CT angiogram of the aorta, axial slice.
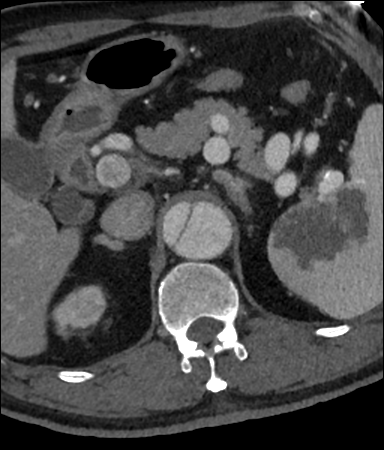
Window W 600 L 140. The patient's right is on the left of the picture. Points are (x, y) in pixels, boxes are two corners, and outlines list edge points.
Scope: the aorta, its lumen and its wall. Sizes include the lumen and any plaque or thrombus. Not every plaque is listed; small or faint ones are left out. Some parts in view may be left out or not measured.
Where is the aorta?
(161, 201)-(233, 258).
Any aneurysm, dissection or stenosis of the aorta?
Dissected, with a true and a false lumen.
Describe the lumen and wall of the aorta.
True lumen: (175, 220), along the right wall. False lumen: (207, 233), on the left side, about 200 HU.